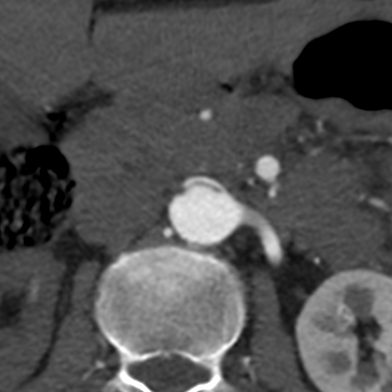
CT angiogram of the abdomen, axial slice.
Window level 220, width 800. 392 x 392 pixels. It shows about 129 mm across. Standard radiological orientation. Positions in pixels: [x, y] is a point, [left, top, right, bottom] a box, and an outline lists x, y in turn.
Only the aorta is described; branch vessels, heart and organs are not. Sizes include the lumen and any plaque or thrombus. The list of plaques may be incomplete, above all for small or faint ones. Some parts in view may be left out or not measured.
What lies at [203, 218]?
False lumen of the abdominal aorta.
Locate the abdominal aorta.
[170, 178, 234, 244].
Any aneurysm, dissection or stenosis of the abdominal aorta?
Dissected, with a true and a false lumen.
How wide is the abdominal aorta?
Measuring 23 by 21 mm.
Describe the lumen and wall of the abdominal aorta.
True lumen: outline [189, 178, 210, 178, 216, 186, 206, 189, 203, 185, 193, 185, 186, 189, 184, 183], on the anterior side. False lumen: outline [193, 186, 213, 194, 227, 194, 234, 202, 228, 234, 218, 242, 189, 244, 174, 228, 170, 205, 175, 198, 185, 198], about 500 HU.